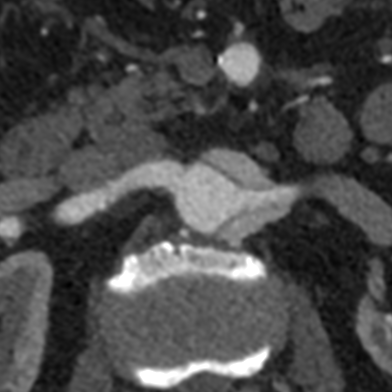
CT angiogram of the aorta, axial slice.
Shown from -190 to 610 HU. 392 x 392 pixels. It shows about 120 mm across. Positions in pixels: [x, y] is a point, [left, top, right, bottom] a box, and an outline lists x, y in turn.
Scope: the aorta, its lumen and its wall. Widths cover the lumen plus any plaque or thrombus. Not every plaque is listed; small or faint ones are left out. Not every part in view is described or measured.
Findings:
Aorta [177, 152, 266, 241]: dissected, with a true and a false lumen, about 27 mm across. True lumen: outline [194, 163, 216, 169, 248, 192, 248, 207, 238, 217, 219, 225, 215, 232, 195, 230, 177, 208, 179, 172], on the right side, about 350 HU. False lumen: outline [214, 152, 243, 154, 266, 179, 265, 184, 255, 187, 263, 190, 263, 221, 238, 241, 229, 241, 221, 233, 247, 212, 249, 192, 241, 179, 212, 162, 209, 157], along the left wall, about 240 HU.
IMPRESSION
Dissection of the aorta.